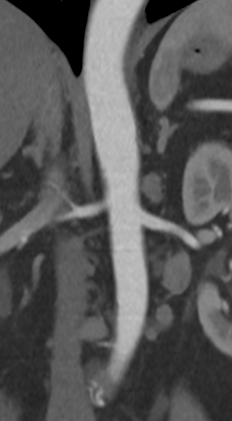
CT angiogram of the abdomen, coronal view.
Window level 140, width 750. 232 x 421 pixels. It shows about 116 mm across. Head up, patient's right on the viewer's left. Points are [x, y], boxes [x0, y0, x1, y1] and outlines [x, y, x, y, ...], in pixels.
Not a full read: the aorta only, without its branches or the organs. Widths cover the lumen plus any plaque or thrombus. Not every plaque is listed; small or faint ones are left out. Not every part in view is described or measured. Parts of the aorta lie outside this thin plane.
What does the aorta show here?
Aorta from the descending thoracic part to the abdominal part outline [99, 0, 142, 0, 130, 22, 119, 60, 134, 127, 137, 160, 134, 200, 142, 219, 138, 233, 145, 273, 141, 323, 133, 346, 123, 359, 116, 358, 119, 353, 116, 345, 120, 333, 120, 304, 108, 203, 110, 190, 92, 125, 86, 84, 88, 40]: single lumen, without aneurysm or stenosis, greatest width here about 20 mm.